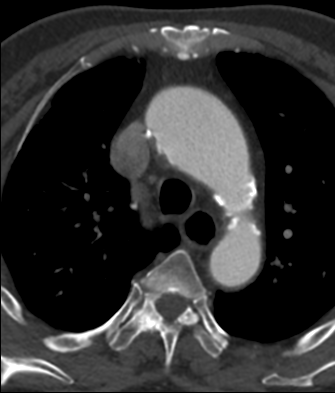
Axial CT angiogram image of the upper chest.
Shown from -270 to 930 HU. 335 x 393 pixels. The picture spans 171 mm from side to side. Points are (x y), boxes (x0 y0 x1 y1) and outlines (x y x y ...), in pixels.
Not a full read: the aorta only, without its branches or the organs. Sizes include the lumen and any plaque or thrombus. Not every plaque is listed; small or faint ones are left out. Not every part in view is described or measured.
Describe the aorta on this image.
Aortic arch outline (181 84 205 86 226 103 243 133 256 175 253 219 261 232 260 261 240 285 225 286 211 274 212 250 225 234 225 221 210 189 187 173 166 168 145 141 145 113 153 97): partly aneurysmal, cut lengthwise, about 45 mm wide. Non-calcified plaque or thrombus: outline (152 142 155 144 156 155 160 159 165 158 169 166 175 167 175 171 166 168 152 155 147 146), about 60 HU. Wall calcification: (218 199); (234 220); (254 190); (256 232).